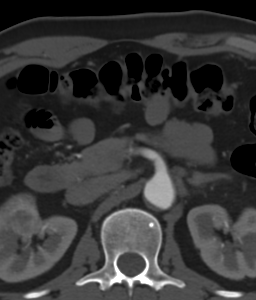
CT angiography of the abdomen, axial slice.
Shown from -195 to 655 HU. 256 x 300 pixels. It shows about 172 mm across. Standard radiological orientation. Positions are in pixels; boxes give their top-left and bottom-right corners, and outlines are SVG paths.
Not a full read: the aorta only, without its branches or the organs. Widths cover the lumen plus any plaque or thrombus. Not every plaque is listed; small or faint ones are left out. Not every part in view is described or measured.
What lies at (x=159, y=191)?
Contrast-filled lumen of the abdominal aorta.
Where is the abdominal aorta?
x1=144 y1=175 x2=173 y2=209.
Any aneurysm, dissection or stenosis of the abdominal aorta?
No aneurysm, dissection or stenosis.
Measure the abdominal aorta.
About 20 mm wide, cut at a slant.
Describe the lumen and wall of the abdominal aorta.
Contrast-filled lumen: near 370 HU. Non-calcified wall material: outline M147 200L160 208H151L146 203Z, on the right posterior side.